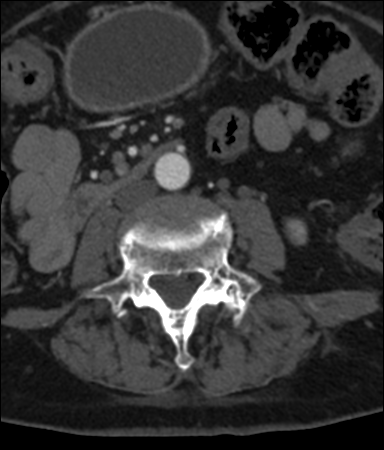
Axial CT angiography image of the abdomen.
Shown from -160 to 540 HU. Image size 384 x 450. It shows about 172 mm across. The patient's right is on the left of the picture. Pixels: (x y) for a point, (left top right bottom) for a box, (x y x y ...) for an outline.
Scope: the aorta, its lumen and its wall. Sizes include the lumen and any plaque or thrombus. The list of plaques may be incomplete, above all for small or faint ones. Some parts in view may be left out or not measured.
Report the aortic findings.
Abdominal aorta: outline (168 155 180 156 188 167 186 179 178 186 165 186 158 179 158 163)
- finding: no aneurysm, dissection or stenosis
- size: 15 x 14 mm